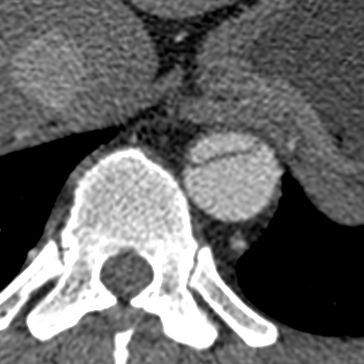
CT angiography of the aorta, axial slice.
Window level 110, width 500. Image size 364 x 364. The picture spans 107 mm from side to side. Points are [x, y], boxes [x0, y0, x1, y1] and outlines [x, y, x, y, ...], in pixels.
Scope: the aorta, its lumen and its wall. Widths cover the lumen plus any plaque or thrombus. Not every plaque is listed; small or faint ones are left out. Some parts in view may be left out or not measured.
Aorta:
Aorta outline [211, 135, 255, 137, 274, 154, 278, 167, 274, 189, 248, 218, 218, 218, 188, 195, 186, 169, 190, 151]: dissection, 27 x 25 mm. True lumen: [211, 146], along the right anterior wall. False lumen: outline [263, 145, 276, 160, 278, 176, 267, 201, 253, 215, 219, 218, 188, 194, 187, 169, 238, 154, 246, 157], about 190 HU.
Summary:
Dissection of the aorta.